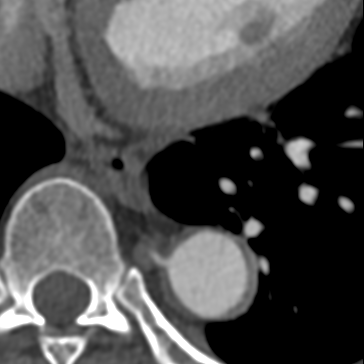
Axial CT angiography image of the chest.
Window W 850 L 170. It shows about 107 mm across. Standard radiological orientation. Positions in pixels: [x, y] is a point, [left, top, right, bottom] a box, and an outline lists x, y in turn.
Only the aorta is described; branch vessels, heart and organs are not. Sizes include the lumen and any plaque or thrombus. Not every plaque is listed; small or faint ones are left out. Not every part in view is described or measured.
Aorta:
Descending aorta outline [189, 230, 228, 234, 256, 262, 256, 290, 228, 318, 201, 318, 184, 311, 161, 285, 159, 255]: no aneurysm, dissection or stenosis, diameter about 28 mm. Patent lumen: outline [198, 232, 228, 237, 238, 247, 247, 269, 247, 283, 240, 299, 219, 315, 200, 315, 189, 309, 179, 299, 168, 267, 162, 263]. Non-calcified wall material: [166, 283], on the right side; [252, 278], on the left side.
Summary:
No aneurysm, dissection or stenosis here. Atherosclerosis, with non-calcified plaque or thrombus.